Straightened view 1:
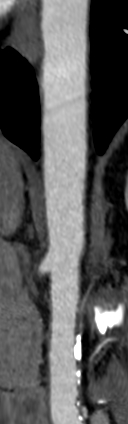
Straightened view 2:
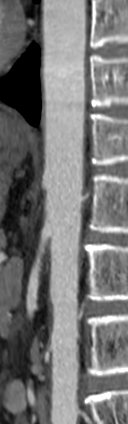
Straightened (curved planar) CT angiography reformats of the aorta in two planes at right angles.
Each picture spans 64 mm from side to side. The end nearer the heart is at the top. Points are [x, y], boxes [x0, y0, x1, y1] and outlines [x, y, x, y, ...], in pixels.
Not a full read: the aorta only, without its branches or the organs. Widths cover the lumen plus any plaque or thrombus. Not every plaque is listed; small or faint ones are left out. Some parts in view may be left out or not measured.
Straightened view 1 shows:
Aorta from the descending thoracic part to the abdominal part outline [43, 0, 86, 0, 84, 37, 89, 41, 84, 45, 82, 244, 72, 330, 80, 337, 80, 356, 74, 365, 80, 374, 74, 397, 79, 401, 76, 411, 81, 423, 54, 423, 51, 410, 53, 280, 47, 265, 51, 240, 44, 164, 44, 60, 40, 56]: not aneurysmal, dissected or narrowed, up to about 22 mm wide on this picture. Wall calcification: [78, 345]; [78, 373]; [80, 418].
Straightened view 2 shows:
Aorta from the descending thoracic part to the abdominal part outline [44, 0, 83, 0, 84, 23, 89, 34, 88, 52, 83, 54, 81, 199, 76, 253, 75, 423, 53, 423, 52, 420, 54, 359, 51, 344, 55, 317, 51, 297, 52, 239, 47, 234, 46, 224, 45, 55, 40, 53, 38, 46, 41, 41, 39, 33, 44, 31]: not aneurysmal, dissected or narrowed, greatest width here about 23 mm. Non-calcified wall material: [41, 48].
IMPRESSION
No aneurysm, dissection or stenosis here. Atherosclerosis, with calcified plaque and non-calcified plaque or thrombus.